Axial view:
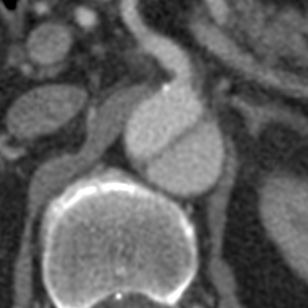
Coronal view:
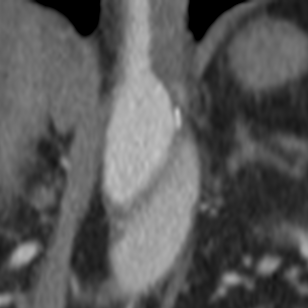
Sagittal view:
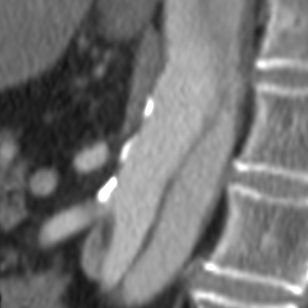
Enlarged CT angiography views of one spot on the aorta in three planes.
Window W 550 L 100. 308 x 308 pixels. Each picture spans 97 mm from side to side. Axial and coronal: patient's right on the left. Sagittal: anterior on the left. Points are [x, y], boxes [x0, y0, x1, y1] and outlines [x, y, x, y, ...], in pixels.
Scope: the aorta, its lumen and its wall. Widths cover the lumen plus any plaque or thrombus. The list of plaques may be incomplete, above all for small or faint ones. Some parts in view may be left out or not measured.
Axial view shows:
Aorta: outline [161, 89, 173, 89, 191, 97, 199, 105, 201, 120, 220, 136, 220, 173, 201, 190, 174, 192, 159, 186, 148, 177, 144, 164, 127, 149, 127, 119]
- finding: dissected, with a true and a false lumen
- size: 34 x 27 mm
- true lumen: [159, 121], on the right anterior side
- false lumen: outline [198, 125, 211, 125, 220, 136, 220, 173, 201, 190, 188, 192, 174, 192, 153, 182, 148, 177, 148, 167, 166, 151, 172, 151, 185, 136, 196, 136], along the left posterior wall, about 170 HU
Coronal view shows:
Aorta from the descending thoracic part to the abdominal part: outline [130, 0, 186, 0, 187, 33, 177, 51, 188, 63, 177, 67, 184, 95, 171, 100, 188, 107, 177, 139, 196, 170, 188, 231, 162, 276, 142, 288, 123, 288, 112, 271, 116, 246, 104, 172, 106, 131, 125, 81]
- finding: dissection
- size: up to about 28 mm wide on this picture
- true lumen: [141, 124]
- false lumen: [149, 245], near 170 HU
- non-calcified wall material: [118, 216]; [166, 22]
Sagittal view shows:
Aorta from the descending thoracic part to the abdominal part: outline [164, 0, 254, 0, 254, 50, 240, 116, 230, 119, 229, 149, 195, 236, 153, 292, 120, 307, 111, 303, 126, 302, 126, 290, 103, 276, 117, 207, 97, 191, 127, 167, 122, 144, 140, 133, 147, 91, 164, 72]
- finding: dissected, with a true and a false lumen
- size: greatest width here about 29 mm
- true lumen: [186, 93]
- false lumen: [180, 221]; [234, 14]
- non-calcified wall material: [163, 199]; [228, 52]
- calcified plaque: [105, 192]; [126, 150]; [149, 107]
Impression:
Dissection of the descending aorta and abdominal aorta. Calcified plaque.